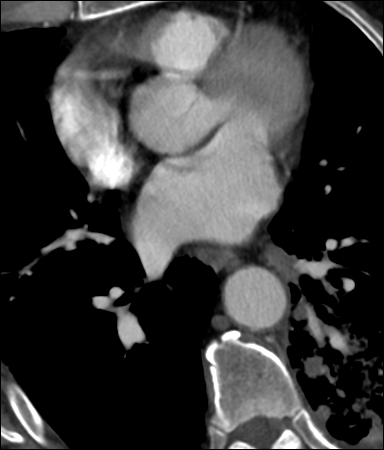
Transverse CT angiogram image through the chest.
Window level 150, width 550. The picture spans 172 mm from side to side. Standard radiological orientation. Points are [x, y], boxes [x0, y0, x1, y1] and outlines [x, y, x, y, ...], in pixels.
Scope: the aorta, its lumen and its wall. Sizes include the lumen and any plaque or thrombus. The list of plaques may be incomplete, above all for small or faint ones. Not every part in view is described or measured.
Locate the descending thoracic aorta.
Outline [249, 269, 260, 269, 269, 273, 278, 282, 284, 296, 281, 315, 272, 324, 260, 329, 252, 329, 238, 321, 228, 308, 228, 281, 238, 272].
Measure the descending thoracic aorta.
About 27 mm across.
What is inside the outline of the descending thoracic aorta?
Lumen: about 220 HU.
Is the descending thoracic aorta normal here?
Single lumen, without aneurysm or stenosis.